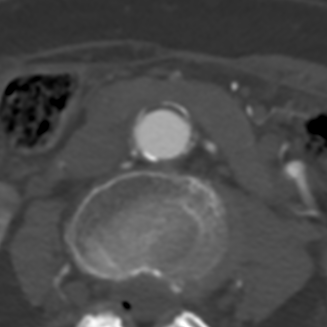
CT angiography of the abdomen, axial slice.
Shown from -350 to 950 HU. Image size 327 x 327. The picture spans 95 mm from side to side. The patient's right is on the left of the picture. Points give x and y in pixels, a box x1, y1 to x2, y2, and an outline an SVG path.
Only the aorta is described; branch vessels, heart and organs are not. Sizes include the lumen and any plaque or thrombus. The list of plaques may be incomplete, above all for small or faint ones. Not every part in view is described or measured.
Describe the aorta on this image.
Abdominal aorta x1=136 y1=104 x2=197 y2=162: no aneurysm, dissection or stenosis, diameter about 17 mm. Patent lumen: about 510 HU. Wall calcification: (x=151, y=157), along the right posterior wall.